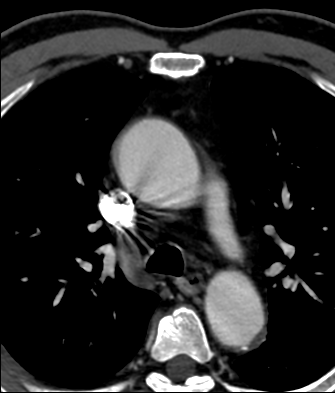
CT angiogram of the chest, axial slice.
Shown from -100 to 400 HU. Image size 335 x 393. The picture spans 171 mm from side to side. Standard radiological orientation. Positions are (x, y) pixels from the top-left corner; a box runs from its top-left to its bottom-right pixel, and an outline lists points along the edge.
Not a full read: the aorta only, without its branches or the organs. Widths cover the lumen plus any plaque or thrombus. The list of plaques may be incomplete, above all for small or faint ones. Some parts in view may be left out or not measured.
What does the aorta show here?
Ascending aorta (118, 119)-(198, 206): slightly wide (borderline), with no dissection or stenosis, short axis about 39 mm (oblique cut). Patent lumen: about 230 HU.
Descending thoracic aorta (206, 271)-(266, 350): single lumen, without aneurysm or stenosis, short axis about 29 mm (oblique cut). Patent lumen: near 230 HU. Non-calcified wall material: outline (263, 323) (266, 324) (264, 335) (256, 345) (250, 347) (249, 342) (262, 328), on the left posterior side.